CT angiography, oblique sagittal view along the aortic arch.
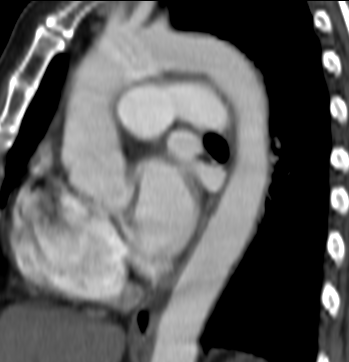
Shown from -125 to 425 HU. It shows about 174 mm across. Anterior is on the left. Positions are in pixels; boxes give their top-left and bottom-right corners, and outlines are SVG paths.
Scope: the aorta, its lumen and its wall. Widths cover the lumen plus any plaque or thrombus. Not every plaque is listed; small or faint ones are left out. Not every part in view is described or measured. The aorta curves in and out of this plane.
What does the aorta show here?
Aorta from the ascending part to the diaphragm outline M110 18L218 40L260 75L255 81L264 105V148L272 155L264 211L201 320L193 361L152 358L161 318L237 167L240 118L206 71L161 69L110 96L123 166H67L63 147L73 90L66 85L97 50Z: not aneurysmal, dissected or narrowed, greatest width here about 29 mm. Non-calcified wall material: outline M260 200L263 201L264 211L260 215L255 231L249 237L248 234Z; (x=267, y=185); outline M267 150H270L272 155V167L268 173L266 172Z.